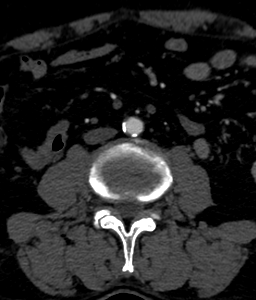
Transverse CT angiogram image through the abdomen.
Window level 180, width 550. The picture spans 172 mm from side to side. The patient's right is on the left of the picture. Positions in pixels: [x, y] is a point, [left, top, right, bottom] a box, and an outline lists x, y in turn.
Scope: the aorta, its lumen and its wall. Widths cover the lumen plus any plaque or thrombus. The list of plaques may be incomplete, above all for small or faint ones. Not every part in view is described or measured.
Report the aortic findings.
Abdominal aorta [123, 119, 141, 133]: no aneurysm, dissection or stenosis, about 10 mm wide, cut at a slant. Contrast-filled lumen: near 260 HU. Calcified plaque: [124, 128], on the right side.